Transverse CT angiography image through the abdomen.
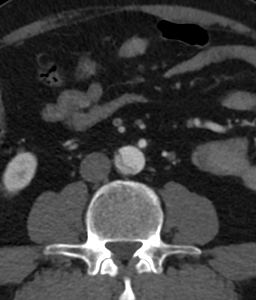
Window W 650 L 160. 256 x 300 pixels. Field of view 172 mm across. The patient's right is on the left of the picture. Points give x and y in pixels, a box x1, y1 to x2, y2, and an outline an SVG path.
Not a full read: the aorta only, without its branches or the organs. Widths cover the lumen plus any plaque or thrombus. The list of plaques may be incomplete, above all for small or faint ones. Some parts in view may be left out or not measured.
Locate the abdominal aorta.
Outline M127 146L136 148L143 155V166L137 172H123L116 165V156L119 150Z.
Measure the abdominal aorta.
About 19 mm across.
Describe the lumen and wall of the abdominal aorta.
True lumen: (x=126, y=169), on the right posterior side, about 200 HU. False lumen: outline M127 146L136 148L143 155L144 163L142 168L125 161L127 159L119 150Z, on the left anterior side, about 280 HU.
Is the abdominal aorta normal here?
Dissected, with a true and a false lumen.